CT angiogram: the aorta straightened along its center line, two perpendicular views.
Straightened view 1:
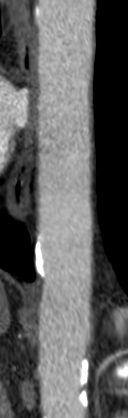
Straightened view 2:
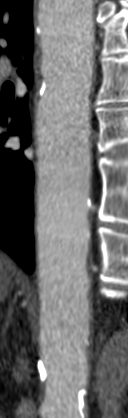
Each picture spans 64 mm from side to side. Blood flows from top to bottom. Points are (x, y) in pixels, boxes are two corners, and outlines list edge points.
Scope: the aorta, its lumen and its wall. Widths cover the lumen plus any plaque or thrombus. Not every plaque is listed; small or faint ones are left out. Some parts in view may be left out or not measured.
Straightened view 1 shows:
Aorta from the descending thoracic part to the abdominal part outline (36, 0) (95, 0) (92, 88) (87, 93) (91, 261) (84, 417) (43, 417) (41, 378) (37, 376) (41, 300) (35, 218) (40, 205) (42, 149) (39, 74) (33, 64) (33, 35) (39, 32) (34, 20): single lumen, without aneurysm or stenosis, greatest width here about 30 mm. Non-calcified wall material: (36, 52); (41, 283). Calcified plaque: (37, 11); (38, 253); (83, 398); (84, 373).
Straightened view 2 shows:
Aorta from the descending thoracic part to the abdominal part outline (35, 0) (93, 0) (92, 76) (87, 96) (92, 256) (87, 275) (89, 372) (84, 417) (42, 417) (40, 412) (45, 379) (40, 378) (37, 366) (41, 298) (39, 99) (34, 94) (39, 4): single lumen, without aneurysm or stenosis, up to about 29 mm wide on this picture. Non-calcified wall material: (38, 53); (88, 259). Calcified plaque: (42, 90); (42, 371); (81, 401).
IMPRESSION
No aneurysm, dissection or stenosis here. Atherosclerosis, with calcified plaque and non-calcified plaque or thrombus.